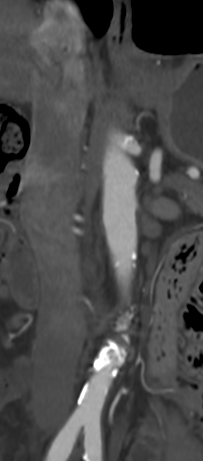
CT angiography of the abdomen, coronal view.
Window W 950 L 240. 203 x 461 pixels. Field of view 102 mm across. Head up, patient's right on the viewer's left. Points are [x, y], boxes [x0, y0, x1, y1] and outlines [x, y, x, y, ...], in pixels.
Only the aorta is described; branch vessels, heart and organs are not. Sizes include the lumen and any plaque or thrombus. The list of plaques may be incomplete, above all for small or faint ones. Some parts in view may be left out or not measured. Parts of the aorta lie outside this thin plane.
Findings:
Aorta from the diaphragm to the abdominal part outline [129, 132, 138, 134, 141, 140, 136, 142, 138, 153, 124, 151, 129, 163, 138, 169, 133, 187, 137, 258, 133, 270, 120, 276, 114, 266, 115, 259, 104, 225, 106, 177, 103, 167, 115, 135]: no aneurysm, dissection or stenosis, cut off-center by this plane. Wall calcification: [133, 256].
Abdominal aorta outline [110, 336, 116, 336, 128, 347, 119, 373, 109, 379, 109, 393, 103, 398, 99, 410, 99, 428, 64, 428, 79, 408, 78, 399, 83, 387, 95, 375, 92, 367, 102, 344]: no aneurysm, dissection or stenosis, cut off-center by this plane. Lumen: [88, 414]. Wall calcification: [82, 395]; [98, 363].
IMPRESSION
No aneurysm, dissection or stenosis here. Aortic wall calcification.